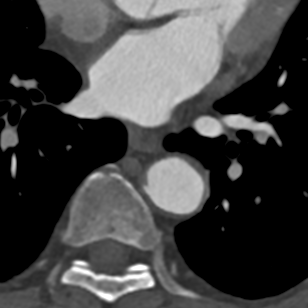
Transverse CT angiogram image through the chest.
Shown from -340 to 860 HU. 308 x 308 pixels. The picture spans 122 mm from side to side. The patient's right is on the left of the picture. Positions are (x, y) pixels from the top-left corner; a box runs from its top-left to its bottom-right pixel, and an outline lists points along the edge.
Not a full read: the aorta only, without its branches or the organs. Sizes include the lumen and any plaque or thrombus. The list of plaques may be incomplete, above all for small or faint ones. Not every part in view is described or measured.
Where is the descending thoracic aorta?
(147, 158)-(202, 213).
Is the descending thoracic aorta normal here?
No aneurysm, dissection or stenosis.
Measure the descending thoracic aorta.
24 x 20 mm.
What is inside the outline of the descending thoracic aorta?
Patent lumen: about 510 HU.